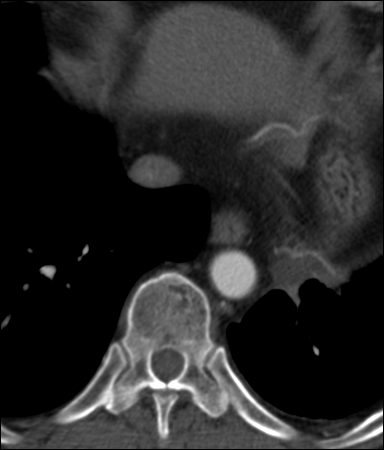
Transverse CT angiogram image through the chest.
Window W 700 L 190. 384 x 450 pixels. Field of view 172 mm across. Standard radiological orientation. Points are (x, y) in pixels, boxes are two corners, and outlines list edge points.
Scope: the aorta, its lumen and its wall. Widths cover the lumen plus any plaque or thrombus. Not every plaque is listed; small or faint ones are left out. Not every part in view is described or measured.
Findings:
Descending thoracic aorta (212, 252)-(255, 297): no aneurysm, dissection or stenosis, measuring 21 by 20 mm. Contrast-filled lumen: near 310 HU.
Conclusion:
No aneurysm, dissection or stenosis here.